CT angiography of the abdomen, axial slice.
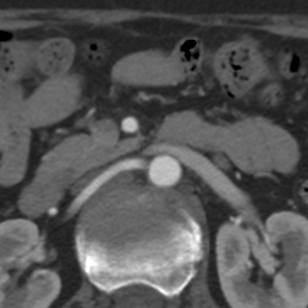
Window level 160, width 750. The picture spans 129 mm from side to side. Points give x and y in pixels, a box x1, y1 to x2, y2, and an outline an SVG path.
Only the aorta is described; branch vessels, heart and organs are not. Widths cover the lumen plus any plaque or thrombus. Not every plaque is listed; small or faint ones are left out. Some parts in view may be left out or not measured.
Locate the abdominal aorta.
x1=151 y1=156 x2=178 y2=184.
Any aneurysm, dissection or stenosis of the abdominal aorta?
Single lumen, without aneurysm or stenosis.
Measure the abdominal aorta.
About 12 mm across.
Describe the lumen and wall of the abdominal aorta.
Lumen: near 340 HU.